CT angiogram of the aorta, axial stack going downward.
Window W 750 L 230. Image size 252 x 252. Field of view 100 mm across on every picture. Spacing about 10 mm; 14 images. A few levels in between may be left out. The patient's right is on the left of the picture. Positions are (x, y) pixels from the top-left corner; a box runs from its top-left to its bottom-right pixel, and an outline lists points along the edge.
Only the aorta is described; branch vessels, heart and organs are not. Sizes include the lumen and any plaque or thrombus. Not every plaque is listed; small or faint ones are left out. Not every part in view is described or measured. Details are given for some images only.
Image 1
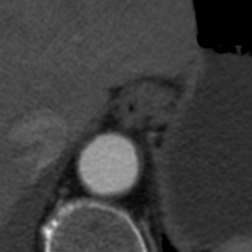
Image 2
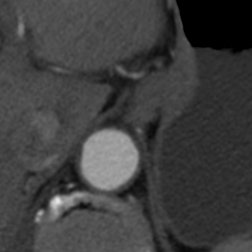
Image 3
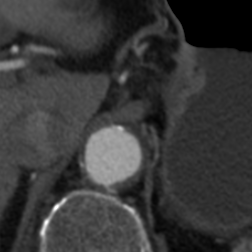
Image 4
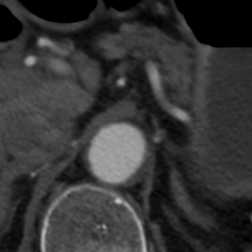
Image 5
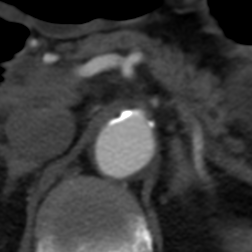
Image 4. Aorta (84, 125)-(145, 187): single lumen, without aneurysm or stenosis, measuring 25 by 24 mm. Non-calcified plaque or thrombus: (136, 174), on the left posterior side.
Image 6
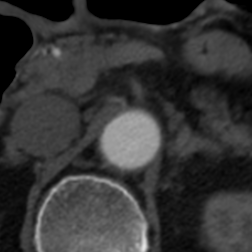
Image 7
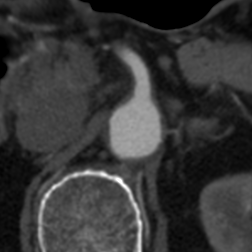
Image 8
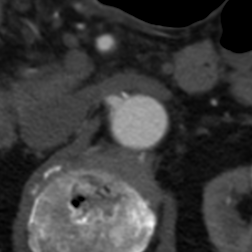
Image 7. Abdominal aorta (109, 100)-(164, 156): no aneurysm, dissection or stenosis, about 23 mm across.
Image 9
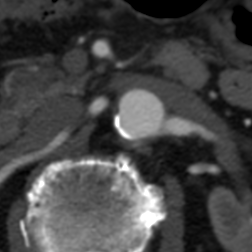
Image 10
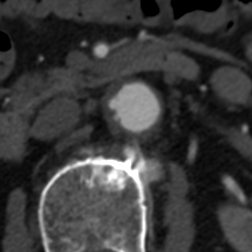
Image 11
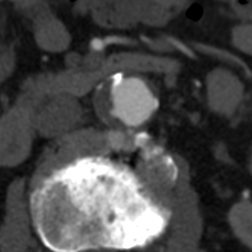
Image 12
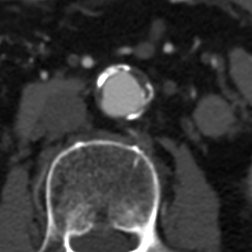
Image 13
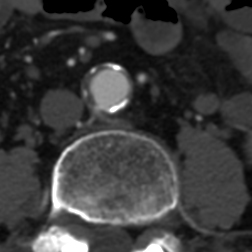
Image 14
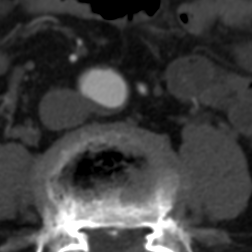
Image 10. Abdominal aorta (104, 80)-(162, 144): single lumen, without aneurysm or stenosis, about 25 mm across. Contrast-filled lumen: (137, 107). Non-calcified plaque or thrombus: (130, 137), along the right posterior wall.
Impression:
Mild dilatation of the abdominal aorta, seen on image 5. No dissection or stenosis on these images. Atherosclerosis, with calcified plaque and non-calcified plaque or thrombus.